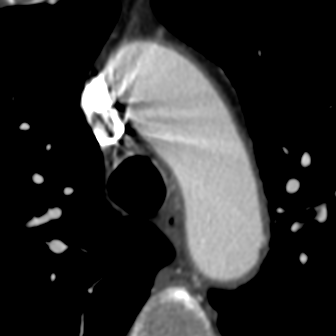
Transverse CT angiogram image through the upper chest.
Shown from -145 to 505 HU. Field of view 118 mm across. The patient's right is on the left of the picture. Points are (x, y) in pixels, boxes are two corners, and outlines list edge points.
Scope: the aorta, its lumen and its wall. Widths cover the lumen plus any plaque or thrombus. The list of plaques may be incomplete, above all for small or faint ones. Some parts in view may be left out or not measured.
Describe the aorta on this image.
Aortic arch: outline (141, 42) (154, 42) (176, 52) (203, 75) (228, 112) (245, 150) (253, 179) (264, 188) (268, 205) (268, 249) (256, 273) (241, 284) (214, 286) (196, 276) (196, 264) (187, 238) (187, 209) (181, 186) (154, 144) (137, 129) (127, 105) (116, 91) (108, 71) (108, 60)
- finding: single lumen, without aneurysm or stenosis
- size: cut lengthwise, about 29 mm wide
- non-calcified wall material: (261, 255); (263, 209)